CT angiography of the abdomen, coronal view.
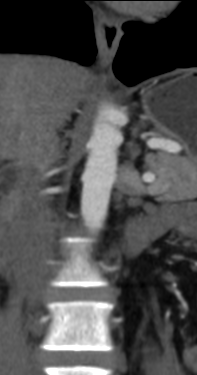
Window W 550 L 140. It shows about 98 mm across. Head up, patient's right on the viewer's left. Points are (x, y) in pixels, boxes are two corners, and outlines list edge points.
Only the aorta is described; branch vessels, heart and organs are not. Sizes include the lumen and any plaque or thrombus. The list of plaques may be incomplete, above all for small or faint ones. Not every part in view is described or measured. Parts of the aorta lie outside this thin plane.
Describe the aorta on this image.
Abdominal aorta outline (106, 106) (112, 106) (124, 114) (125, 121) (117, 123) (114, 128) (119, 132) (121, 141) (114, 150) (115, 179) (109, 188) (105, 213) (100, 226) (91, 227) (82, 212) (82, 196) (85, 186) (82, 177) (91, 153) (88, 143) (94, 134) (101, 111): unremarkable, only partly in this plane.